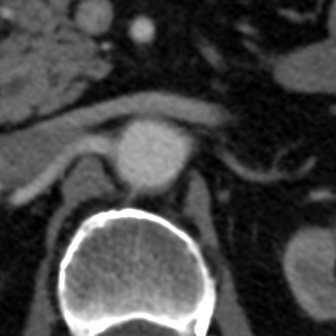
Axial CT angiography image of the abdomen.
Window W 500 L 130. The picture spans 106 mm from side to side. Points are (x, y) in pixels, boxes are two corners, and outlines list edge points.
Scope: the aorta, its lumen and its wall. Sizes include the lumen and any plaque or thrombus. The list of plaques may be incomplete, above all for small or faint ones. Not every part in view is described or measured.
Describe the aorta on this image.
Abdominal aorta: (117, 121)-(186, 188)
- finding: not aneurysmal, dissected or narrowed
- size: measuring 23 by 22 mm